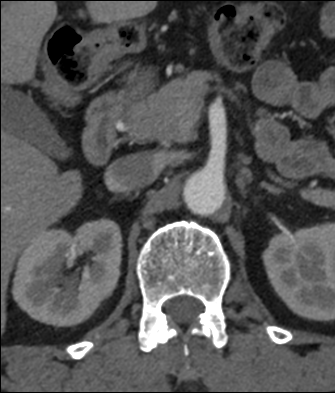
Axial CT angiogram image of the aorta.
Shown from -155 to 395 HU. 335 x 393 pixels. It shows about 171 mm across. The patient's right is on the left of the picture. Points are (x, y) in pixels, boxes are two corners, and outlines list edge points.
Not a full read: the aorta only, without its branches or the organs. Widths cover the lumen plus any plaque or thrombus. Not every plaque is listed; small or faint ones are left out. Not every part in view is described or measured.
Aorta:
Aorta outline (198, 172) (218, 173) (223, 177) (224, 198) (220, 206) (212, 213) (194, 213) (185, 201) (183, 189) (186, 182): not aneurysmal, dissected or narrowed, measuring 23 by 21 mm.
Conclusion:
No aneurysm, dissection or stenosis here.